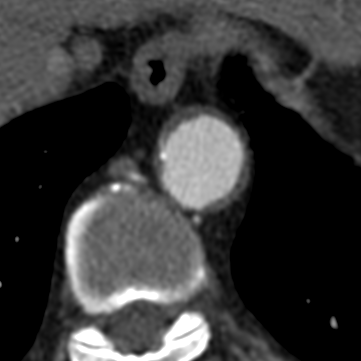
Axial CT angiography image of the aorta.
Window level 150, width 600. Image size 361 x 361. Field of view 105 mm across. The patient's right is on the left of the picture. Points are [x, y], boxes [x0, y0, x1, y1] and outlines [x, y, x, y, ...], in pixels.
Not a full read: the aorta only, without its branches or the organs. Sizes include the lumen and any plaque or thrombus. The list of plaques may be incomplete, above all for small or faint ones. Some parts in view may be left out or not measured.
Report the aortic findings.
Aorta: outline [190, 109, 208, 109, 222, 116, 237, 133, 246, 156, 246, 174, 239, 188, 223, 202, 209, 207, 183, 205, 166, 186, 164, 172, 152, 155, 152, 142, 176, 116]
- finding: no aneurysm, dissection or stenosis
- size: about 27 mm across
- non-calcified wall material: outline [190, 109, 208, 109, 210, 113, 166, 131, 176, 116], on the anterior side